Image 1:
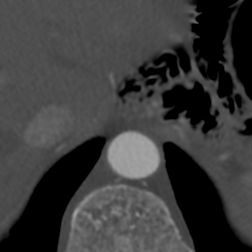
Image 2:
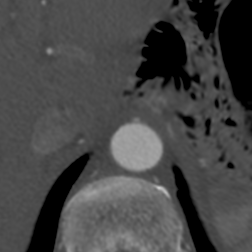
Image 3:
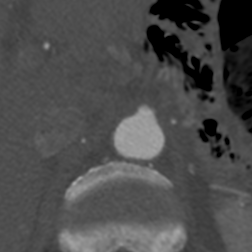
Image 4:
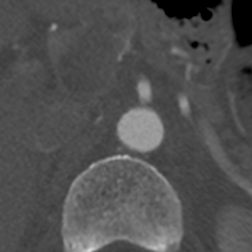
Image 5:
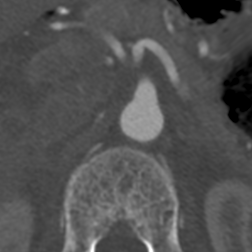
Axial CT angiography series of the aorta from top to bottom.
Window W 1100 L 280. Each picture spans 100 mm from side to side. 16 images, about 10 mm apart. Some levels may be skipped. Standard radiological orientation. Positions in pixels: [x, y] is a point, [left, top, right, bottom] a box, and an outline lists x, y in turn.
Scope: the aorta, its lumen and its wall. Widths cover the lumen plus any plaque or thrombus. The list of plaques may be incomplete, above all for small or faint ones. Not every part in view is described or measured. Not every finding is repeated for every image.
Image 1. Aorta [109, 133, 157, 177]: not aneurysmal, dissected or narrowed, measuring 20 by 18 mm.
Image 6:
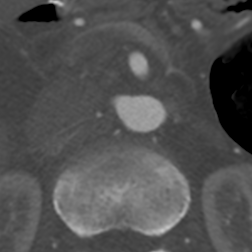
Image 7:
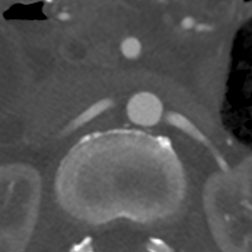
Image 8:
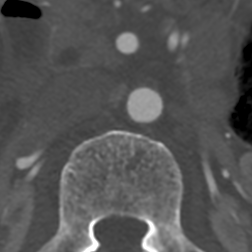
Image 7. Abdominal aorta [129, 94, 160, 123]: single lumen, without aneurysm or stenosis, about 13 mm across.
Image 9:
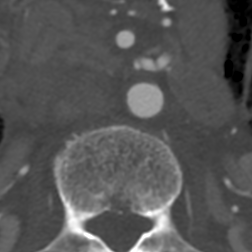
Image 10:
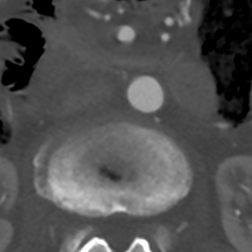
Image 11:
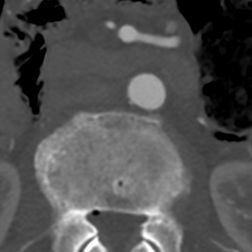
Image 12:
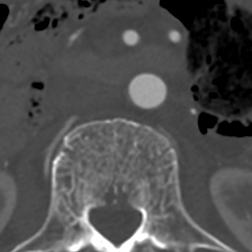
Image 11. Abdominal aorta [129, 75, 164, 108]: not aneurysmal, dissected or narrowed, measuring 15 by 13 mm.
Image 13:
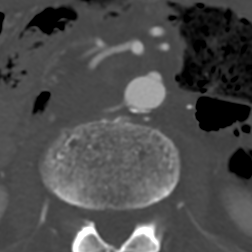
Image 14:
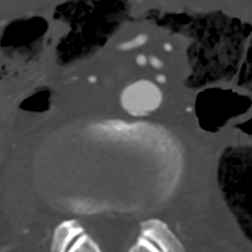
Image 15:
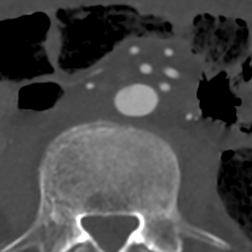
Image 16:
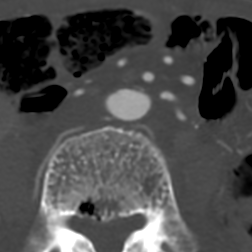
Image 13. Abdominal aorta [126, 74, 164, 113]: not aneurysmal, dissected or narrowed, about 14 mm wide, cut at a slant.
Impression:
No aneurysm, dissection or stenosis on these images.